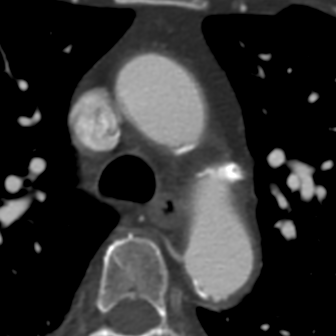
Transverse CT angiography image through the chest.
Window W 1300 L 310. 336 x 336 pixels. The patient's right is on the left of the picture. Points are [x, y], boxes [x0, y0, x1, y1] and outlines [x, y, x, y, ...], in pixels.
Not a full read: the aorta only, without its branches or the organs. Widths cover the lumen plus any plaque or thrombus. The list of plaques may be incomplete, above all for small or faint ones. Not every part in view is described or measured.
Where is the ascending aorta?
Outline [146, 55, 165, 57, 178, 66, 196, 88, 202, 105, 202, 126, 196, 143, 185, 152, 173, 152, 167, 144, 151, 137, 124, 110, 118, 95, 120, 73, 134, 59].
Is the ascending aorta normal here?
Single lumen, without aneurysm or stenosis.
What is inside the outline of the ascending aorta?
Contrast-filled lumen: about 510 HU. Wall calcification: [183, 149], along the left posterior wall.
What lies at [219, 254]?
Contrast-filled lumen of the descending thoracic aorta.
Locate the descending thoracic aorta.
Outline [228, 162, 237, 167, 240, 178, 226, 192, 226, 202, 248, 239, 251, 268, 246, 286, 239, 295, 232, 300, 212, 304, 202, 300, 192, 290, 184, 257, 190, 247, 190, 235, 197, 215, 195, 206, 199, 185, 194, 174, 204, 164].
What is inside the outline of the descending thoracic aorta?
Contrast-filled lumen: outline [208, 176, 227, 179, 224, 187, 226, 204, 244, 231, 251, 251, 251, 268, 246, 280, 222, 295, 208, 295, 203, 291, 197, 279, 188, 273, 185, 259, 197, 215, 201, 180], about 500 HU. Non-calcified plaque or thrombus: [238, 291]. Wall calcification: [202, 294]; [229, 168].
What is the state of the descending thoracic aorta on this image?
Not aneurysmal, dissected or narrowed.